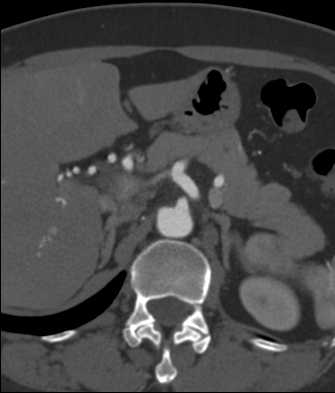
CT angiogram of the aorta, axial slice.
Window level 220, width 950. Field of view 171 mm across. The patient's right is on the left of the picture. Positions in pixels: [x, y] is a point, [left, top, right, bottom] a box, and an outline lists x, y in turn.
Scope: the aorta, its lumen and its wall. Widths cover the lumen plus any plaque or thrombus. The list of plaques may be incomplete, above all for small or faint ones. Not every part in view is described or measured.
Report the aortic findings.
Aorta [157, 207, 192, 237]: not aneurysmal, dissected or narrowed, 19 x 16 mm. Patent lumen: near 410 HU.